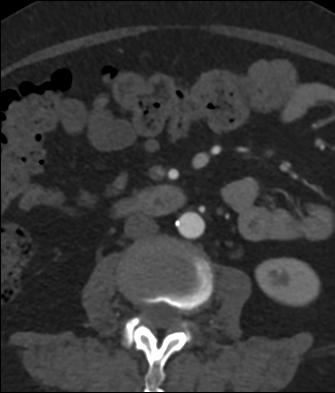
CT angiogram of the abdomen, axial slice.
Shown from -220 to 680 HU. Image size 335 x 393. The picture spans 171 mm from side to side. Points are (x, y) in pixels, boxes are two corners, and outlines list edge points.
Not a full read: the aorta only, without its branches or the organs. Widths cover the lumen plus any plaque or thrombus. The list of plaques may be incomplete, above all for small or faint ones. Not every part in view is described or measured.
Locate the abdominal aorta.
Outline (186, 212) (197, 214) (203, 221) (203, 230) (196, 237) (185, 236) (176, 226) (177, 217).
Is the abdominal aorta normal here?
Single lumen, without aneurysm or stenosis.
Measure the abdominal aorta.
Measuring 15 by 13 mm.
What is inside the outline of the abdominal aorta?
Contrast-filled lumen: near 370 HU. Wall calcification: (177, 223), on the right side.